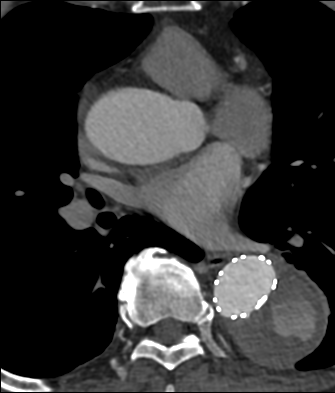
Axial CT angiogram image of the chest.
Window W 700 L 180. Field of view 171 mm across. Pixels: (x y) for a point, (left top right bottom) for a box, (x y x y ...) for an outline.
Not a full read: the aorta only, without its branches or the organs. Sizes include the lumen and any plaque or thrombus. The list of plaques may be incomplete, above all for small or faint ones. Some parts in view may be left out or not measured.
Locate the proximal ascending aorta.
(85 89 206 163).
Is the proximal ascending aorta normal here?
Borderline calibre; not dissected or narrowed.
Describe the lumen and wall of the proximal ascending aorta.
Contrast-filled lumen: near 230 HU.
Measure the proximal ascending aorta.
About 38 mm wide, cut at a slant.
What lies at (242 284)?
Contrast-filled lumen of the descending aorta.
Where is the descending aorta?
(215 255 326 363).
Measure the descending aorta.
62 x 49 mm.
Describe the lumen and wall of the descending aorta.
Contrast-filled lumen: (242 284), on the right anterior side. Non-calcified wall material: outline (272 257 288 263 311 279 326 305 326 327 320 342 305 357 290 363 269 363 253 357 223 320 224 317 232 320 238 316 247 318 253 310 265 304 278 282), along the left posterior wall, near 50 HU. Bright stent struts ring the lumen.
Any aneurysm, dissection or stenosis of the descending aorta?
Aneurysmal dilatation.